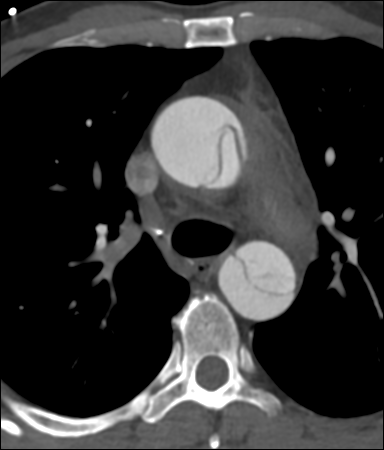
Axial CT angiogram image of the chest.
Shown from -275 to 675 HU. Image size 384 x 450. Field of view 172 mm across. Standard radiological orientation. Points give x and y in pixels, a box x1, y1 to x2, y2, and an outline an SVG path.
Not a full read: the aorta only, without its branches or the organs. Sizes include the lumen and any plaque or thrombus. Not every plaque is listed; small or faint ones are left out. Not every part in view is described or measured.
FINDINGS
Ascending aorta x1=153 y1=98 x2=245 y2=186: dissected, with a true and a false lumen, measuring 43 by 39 mm. True lumen: (x=230, y=164), on the left posterior side, about 440 HU. False lumen: outline M187 98H206L216 102L236 120V124L226 120L216 130L218 138L215 143V176L206 182H198L197 185H188L172 177L162 167L153 147V129L158 118L172 104Z, near 410 HU.
Descending thoracic aorta x1=219 y1=242 x2=294 y2=318: dissection, with two lumens, about 34 mm across. True lumen: outline M252 242H260L257 248L259 251H265L267 245H272L285 255L294 274L291 293L281 296L267 293L254 287L247 279L245 262L237 258V251Z, along the left anterior wall, near 400 HU. False lumen: (x=247, y=298), along the right posterior wall, about 390 HU.
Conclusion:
Dissection of the ascending aorta and descending thoracic aorta. Stanford type A dissection, since it involves the ascending aorta.